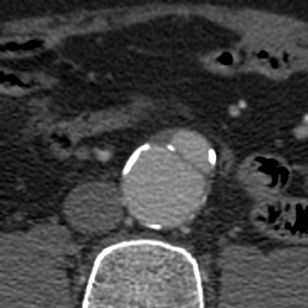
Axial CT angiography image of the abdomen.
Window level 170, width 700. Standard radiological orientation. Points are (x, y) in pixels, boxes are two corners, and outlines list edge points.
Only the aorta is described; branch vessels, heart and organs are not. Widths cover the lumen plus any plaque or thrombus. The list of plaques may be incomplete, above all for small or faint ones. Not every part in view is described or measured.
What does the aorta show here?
Abdominal aorta (121, 131)-(214, 228): dissection. True lumen: (188, 148), along the left anterior wall, about 200 HU. False lumen: (160, 190), along the right posterior wall, about 190 HU. Wall calcification: (133, 158), along the right anterior wall; (156, 226), on the posterior side; (170, 147), along the anterior wall; (212, 157), on the left anterior side.